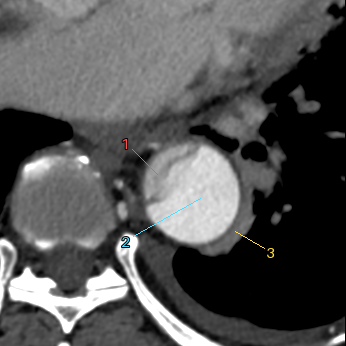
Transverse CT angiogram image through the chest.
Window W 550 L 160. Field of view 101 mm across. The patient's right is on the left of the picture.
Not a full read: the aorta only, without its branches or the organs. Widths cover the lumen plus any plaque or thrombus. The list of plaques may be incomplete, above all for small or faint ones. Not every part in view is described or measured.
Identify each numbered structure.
1. True lumen of the descending aorta.
2. False lumen of the descending aorta.
3. Non-calcified wall material in the descending aorta.
Dissection of the descending aorta.